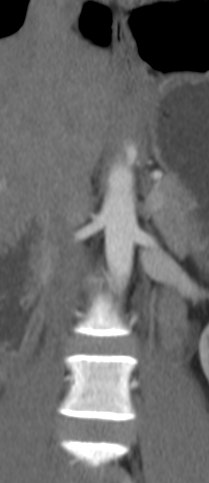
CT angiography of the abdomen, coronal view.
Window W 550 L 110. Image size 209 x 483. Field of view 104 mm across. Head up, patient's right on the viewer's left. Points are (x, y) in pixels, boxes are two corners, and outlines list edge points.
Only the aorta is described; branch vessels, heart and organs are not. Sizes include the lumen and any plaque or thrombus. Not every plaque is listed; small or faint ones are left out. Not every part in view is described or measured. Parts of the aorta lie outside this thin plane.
Findings:
Abdominal aorta outline (126, 144) (134, 144) (135, 159) (128, 165) (133, 178) (131, 192) (135, 222) (144, 238) (131, 247) (131, 263) (125, 283) (115, 285) (108, 276) (111, 272) (106, 257) (106, 233) (100, 225) (91, 224) (102, 210) (108, 189) (107, 178) (115, 162) (124, 159): normal, up to about 18 mm wide on this picture.
Impression:
Normal aorta here.